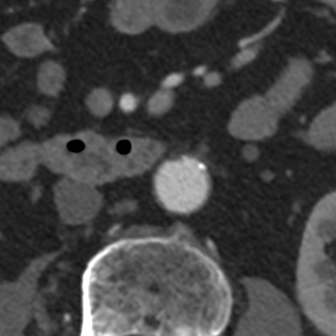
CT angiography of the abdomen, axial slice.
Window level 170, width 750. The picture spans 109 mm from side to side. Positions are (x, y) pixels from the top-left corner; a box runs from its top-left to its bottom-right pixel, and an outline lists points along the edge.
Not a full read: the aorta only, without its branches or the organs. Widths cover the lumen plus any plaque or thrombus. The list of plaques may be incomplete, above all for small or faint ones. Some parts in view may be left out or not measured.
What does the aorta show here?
Abdominal aorta (155, 155)-(206, 212): not aneurysmal, dissected or narrowed, about 18 mm across.